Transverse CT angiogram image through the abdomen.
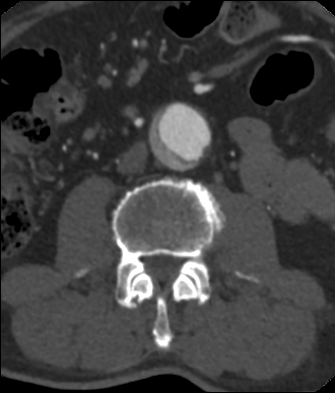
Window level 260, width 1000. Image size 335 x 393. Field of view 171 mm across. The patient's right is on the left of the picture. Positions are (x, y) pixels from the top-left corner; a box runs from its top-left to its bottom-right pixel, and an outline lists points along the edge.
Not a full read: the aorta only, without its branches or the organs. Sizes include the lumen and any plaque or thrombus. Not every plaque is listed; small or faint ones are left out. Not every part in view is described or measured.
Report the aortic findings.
Abdominal aorta: (149, 103)-(210, 169)
- finding: dissected, with a true and a false lumen
- size: measuring 34 by 31 mm
- false lumen: (167, 161), on the right posterior side, near 230 HU